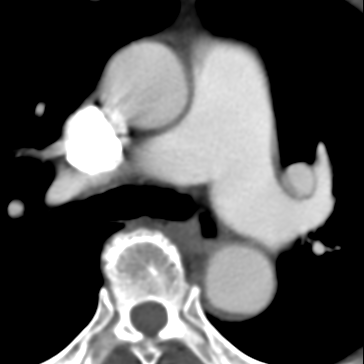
Transverse CT angiogram image through the chest.
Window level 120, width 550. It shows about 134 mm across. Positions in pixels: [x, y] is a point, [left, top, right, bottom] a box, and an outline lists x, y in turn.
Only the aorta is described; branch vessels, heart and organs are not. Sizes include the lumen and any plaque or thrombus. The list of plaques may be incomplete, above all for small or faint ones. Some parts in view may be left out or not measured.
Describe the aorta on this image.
Ascending aorta: [103, 44, 186, 126]
- finding: not aneurysmal, dissected or narrowed
- size: diameter about 31 mm
- patent lumen: near 250 HU
Descending thoracic aorta: [202, 248, 272, 319]
- finding: not aneurysmal, dissected or narrowed
- size: about 27 mm across
- patent lumen: about 240 HU
- non-calcified wall material: [207, 263], along the right wall; outline [214, 305, 229, 311, 246, 311, 249, 316, 246, 319, 229, 319, 217, 314, 212, 309], along the posterior wall